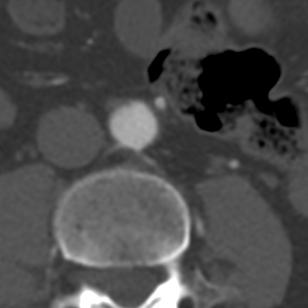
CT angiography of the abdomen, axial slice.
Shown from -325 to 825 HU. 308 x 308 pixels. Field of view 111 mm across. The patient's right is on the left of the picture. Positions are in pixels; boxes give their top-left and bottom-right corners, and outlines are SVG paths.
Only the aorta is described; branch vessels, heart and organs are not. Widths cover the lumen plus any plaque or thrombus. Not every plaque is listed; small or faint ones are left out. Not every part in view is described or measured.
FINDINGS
Abdominal aorta x1=111 y1=102 x2=157 y2=148: no aneurysm, dissection or stenosis, about 17 mm across. Contrast-filled lumen: about 430 HU.
Impression:
No aneurysm, dissection or stenosis here.